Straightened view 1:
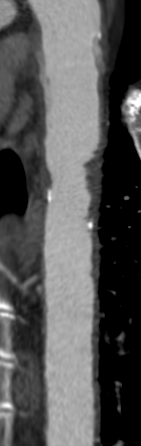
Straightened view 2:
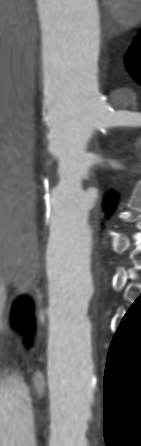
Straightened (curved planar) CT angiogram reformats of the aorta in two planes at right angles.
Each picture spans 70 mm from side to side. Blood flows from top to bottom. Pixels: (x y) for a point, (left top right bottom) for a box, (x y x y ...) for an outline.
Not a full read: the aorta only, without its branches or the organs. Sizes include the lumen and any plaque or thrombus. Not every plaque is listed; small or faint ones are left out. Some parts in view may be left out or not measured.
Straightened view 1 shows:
Aorta from the ascending part to the descending thoracic part: (28 0 107 445)
- finding: no aneurysm, dissection or stenosis
- size: up to about 32 mm wide on this picture
- non-calcified wall material: outline (41 144 44 146 44 161 51 181 47 187 46 196 43 195 39 185 43 167 38 151); outline (93 157 97 161 95 169 99 171 99 177 96 205 92 209 89 207 92 196 88 190 86 178 88 171 85 165); outline (93 240 99 247 99 252 96 254 96 263 99 267 95 277 91 275)
- calcified plaque: (49 198); (90 225)
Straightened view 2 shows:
Aorta from the ascending part to the descending thoracic part: (36 0 116 445)
- finding: not aneurysmal, dissected or narrowed
- size: up to about 33 mm wide on this picture
- non-calcified wall material: (92 435); (94 217)
- calcified plaque: (47 196); (94 380); (103 130)
Impression:
No aneurysm, dissection or stenosis here. Atherosclerosis, with calcified plaque and non-calcified plaque or thrombus.